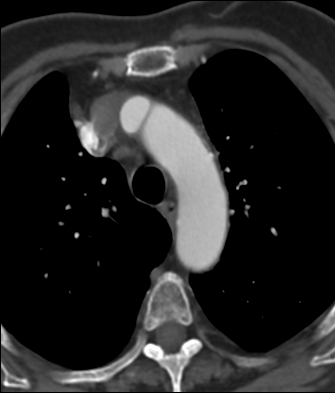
Transverse CT angiography image through the upper chest.
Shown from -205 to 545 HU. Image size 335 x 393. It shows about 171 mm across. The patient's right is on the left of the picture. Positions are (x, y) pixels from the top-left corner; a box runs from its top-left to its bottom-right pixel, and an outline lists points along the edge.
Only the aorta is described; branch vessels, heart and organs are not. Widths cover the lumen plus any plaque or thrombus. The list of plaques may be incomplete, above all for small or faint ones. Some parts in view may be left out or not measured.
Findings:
Aortic arch outline (135, 97) (145, 98) (152, 103) (158, 103) (171, 109) (192, 126) (203, 147) (211, 153) (211, 161) (224, 195) (224, 231) (216, 256) (201, 268) (186, 264) (178, 252) (179, 219) (185, 193) (169, 170) (148, 150) (143, 133) (140, 130) (131, 129) (130, 101): single lumen, without aneurysm or stenosis, seen along its length, about 24 mm in width.
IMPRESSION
No aneurysm, dissection or stenosis here.